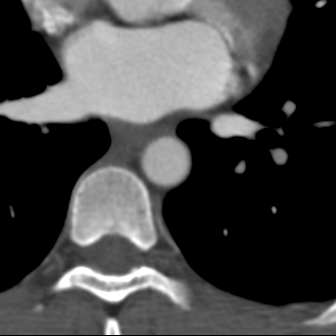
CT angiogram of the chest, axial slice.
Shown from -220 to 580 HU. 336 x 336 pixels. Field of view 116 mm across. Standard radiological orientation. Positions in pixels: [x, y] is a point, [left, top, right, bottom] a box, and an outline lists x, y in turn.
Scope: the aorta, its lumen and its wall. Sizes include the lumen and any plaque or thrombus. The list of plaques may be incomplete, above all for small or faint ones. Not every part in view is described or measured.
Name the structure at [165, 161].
Patent lumen of the descending thoracic aorta.
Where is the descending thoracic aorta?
Outline [158, 138, 173, 138, 186, 151, 186, 172, 175, 183, 156, 183, 143, 168, 145, 149].
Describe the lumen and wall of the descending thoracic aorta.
Patent lumen: near 310 HU.
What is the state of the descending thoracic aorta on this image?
Normal.
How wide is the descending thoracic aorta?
Diameter about 16 mm.